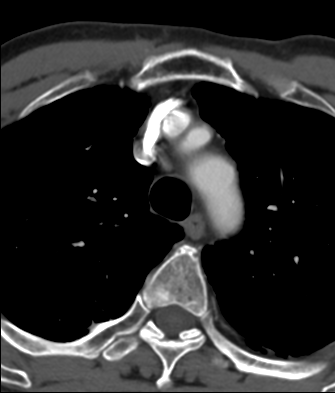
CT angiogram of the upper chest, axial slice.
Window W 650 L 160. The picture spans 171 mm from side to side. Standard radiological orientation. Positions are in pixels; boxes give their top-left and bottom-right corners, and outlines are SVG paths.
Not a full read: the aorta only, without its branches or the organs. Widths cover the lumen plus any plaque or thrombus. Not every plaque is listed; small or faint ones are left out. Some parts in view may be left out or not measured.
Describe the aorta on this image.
Aortic arch outline M203 157L221 159L232 169L233 186L239 205L236 223L232 227H223L216 222L208 206L207 198L191 176L190 168Z: not aneurysmal, dissected or narrowed, only partly in this plane.